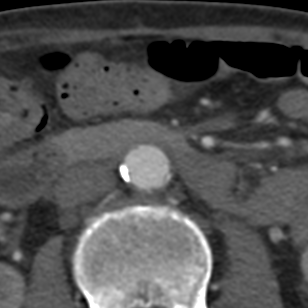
CT angiogram of the abdomen, axial slice.
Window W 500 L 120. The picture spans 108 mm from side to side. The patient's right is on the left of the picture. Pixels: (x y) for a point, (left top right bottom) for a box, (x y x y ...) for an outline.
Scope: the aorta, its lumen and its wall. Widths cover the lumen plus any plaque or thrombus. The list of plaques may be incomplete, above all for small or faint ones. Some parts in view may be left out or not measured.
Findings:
Abdominal aorta outline (139 145 156 147 168 161 164 178 148 188 129 185 123 179 123 163): no aneurysm, dissection or stenosis, measuring 16 by 15 mm. Calcified plaque: (124 171), on the right side.
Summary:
No aneurysm, dissection or stenosis here. Atherosclerosis, with calcified plaque.